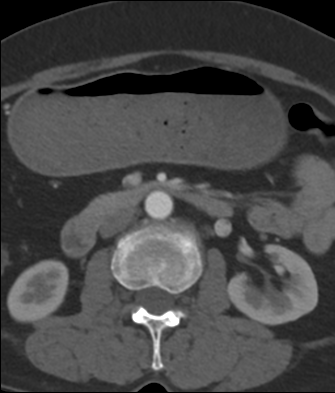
Transverse CT angiogram image through the abdomen.
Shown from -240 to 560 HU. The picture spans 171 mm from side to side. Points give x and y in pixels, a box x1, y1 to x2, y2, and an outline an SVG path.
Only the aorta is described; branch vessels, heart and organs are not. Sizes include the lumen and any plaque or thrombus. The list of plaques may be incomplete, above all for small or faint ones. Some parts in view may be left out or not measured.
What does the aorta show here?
Abdominal aorta x1=145 y1=191 x2=172 y2=218: not aneurysmal, dissected or narrowed, diameter about 14 mm.